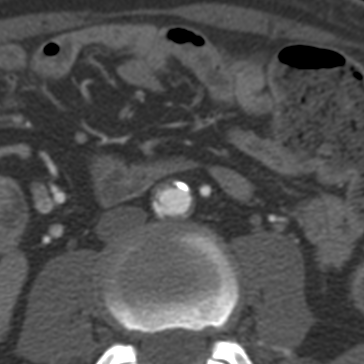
CT angiogram of the abdomen, axial slice.
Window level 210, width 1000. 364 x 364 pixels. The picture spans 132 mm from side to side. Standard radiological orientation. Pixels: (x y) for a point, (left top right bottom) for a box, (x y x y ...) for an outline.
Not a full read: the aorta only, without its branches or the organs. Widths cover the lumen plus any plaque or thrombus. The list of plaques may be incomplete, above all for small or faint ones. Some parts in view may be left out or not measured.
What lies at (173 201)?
Patent lumen of the abdominal aorta.
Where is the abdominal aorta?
(156 182 193 220).
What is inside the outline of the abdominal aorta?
Patent lumen: outline (168 189 187 195 189 203 185 210 180 207 173 214 162 215 156 210 158 205 163 205 158 194 163 192 165 195), taking 50% of the vessel's area, about 420 HU. Wall calcification: (181 185), along the left anterior wall.
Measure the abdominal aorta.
Measuring 15 by 14 mm.
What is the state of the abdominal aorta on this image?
Thickened wall, lumen only mildly narrowed.